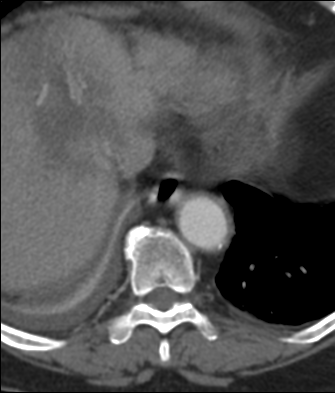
Transverse CT angiography image through the aorta.
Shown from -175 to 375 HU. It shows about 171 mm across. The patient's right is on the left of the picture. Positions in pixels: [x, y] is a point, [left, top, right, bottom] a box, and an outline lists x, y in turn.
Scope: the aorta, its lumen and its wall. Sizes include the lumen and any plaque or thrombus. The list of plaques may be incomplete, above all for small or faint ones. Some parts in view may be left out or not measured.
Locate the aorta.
Outline [198, 197, 212, 200, 222, 210, 226, 221, 226, 233, 223, 239, 211, 248, 203, 248, 187, 240, 179, 225, 179, 212, 182, 205, 189, 199].
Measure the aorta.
About 23 mm wide, cut at a slant.
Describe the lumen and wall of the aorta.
Patent lumen: near 210 HU.
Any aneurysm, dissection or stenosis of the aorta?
No aneurysm, dissection or stenosis.